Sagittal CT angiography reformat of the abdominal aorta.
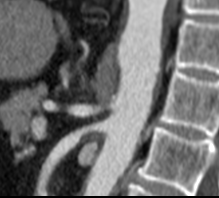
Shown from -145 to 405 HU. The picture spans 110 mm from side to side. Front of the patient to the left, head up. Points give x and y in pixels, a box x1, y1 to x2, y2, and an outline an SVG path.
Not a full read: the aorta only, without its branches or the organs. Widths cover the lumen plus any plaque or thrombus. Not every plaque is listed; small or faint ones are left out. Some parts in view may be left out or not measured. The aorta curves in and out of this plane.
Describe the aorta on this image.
Aorta from the descending thoracic part to the abdominal part outline M124 0H170L167 31L160 36L159 71L140 139L128 167L116 180L112 195H84L90 171L104 146L106 121L113 111L112 97L120 86L121 68L117 53L124 31Z: single lumen, without aneurysm or stenosis, up to about 21 mm wide on this picture. Non-calcified plaque or thrombus: (x=126, y=8); (x=167, y=10).